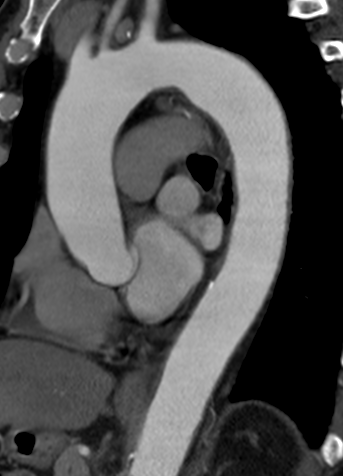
Oblique sagittal (candy-cane) CT angiogram reformat of the thoracic aorta.
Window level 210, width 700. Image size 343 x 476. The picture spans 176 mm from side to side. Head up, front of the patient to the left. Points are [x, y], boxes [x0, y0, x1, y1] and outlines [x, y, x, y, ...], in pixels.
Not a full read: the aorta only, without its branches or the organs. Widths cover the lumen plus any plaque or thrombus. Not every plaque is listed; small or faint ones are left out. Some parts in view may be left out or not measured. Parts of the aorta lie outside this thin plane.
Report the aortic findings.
Aorta from the ascending part to the diaphragm [47, 29, 289, 475]: mildly dilated in the descending part.